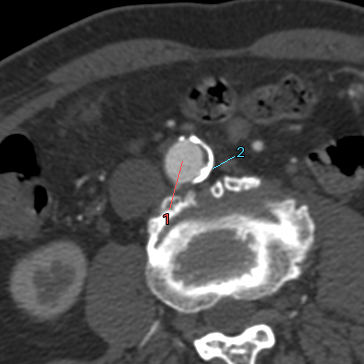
Axial CT angiography image of the abdomen.
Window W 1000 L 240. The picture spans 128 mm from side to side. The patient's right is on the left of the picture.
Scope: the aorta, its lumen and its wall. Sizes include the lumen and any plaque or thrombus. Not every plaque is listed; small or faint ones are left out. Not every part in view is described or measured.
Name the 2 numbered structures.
1. Contrast-filled lumen of the abdominal aorta.
2. Calcified plaque in the abdominal aorta.
No aneurysm, dissection or stenosis here. Atherosclerosis, with aortic wall calcification.